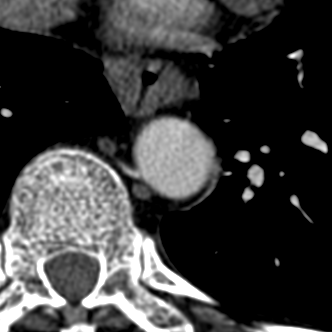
CT angiography of the chest, axial slice.
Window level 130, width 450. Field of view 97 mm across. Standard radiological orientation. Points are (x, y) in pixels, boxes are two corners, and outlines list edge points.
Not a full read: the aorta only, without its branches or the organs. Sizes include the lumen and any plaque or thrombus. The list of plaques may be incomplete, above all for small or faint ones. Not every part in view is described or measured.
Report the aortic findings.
Descending aorta (136, 118)-(211, 197): no aneurysm, dissection or stenosis, 24 x 21 mm.